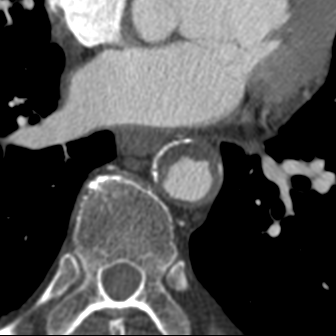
Axial CT angiography image of the chest.
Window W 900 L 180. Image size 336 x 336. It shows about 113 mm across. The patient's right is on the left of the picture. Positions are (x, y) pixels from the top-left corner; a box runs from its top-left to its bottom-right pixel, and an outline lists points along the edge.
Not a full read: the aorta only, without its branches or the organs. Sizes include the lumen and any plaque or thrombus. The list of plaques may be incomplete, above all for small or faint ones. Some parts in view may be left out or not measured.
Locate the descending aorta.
(148, 137)-(223, 200).
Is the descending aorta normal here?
Non-enhancing wall thickening beside a narrowed lumen.
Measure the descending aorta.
25 x 21 mm.
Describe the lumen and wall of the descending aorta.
Contrast-filled lumen: outline (185, 159) (194, 163) (206, 161) (211, 176) (209, 187) (194, 200) (172, 196) (164, 188) (170, 168), on the posterior side, taking 40% of the vessel's area, about 350 HU. Wall thickening: (158, 187), on the right posterior side; outline (194, 140) (206, 141) (215, 148) (220, 176) (212, 179) (206, 160) (194, 162) (185, 158) (171, 166) (167, 179) (161, 180) (158, 162) (166, 150), on the left anterior side. Wall calcification: (155, 174), on the right side; (187, 140), along the anterior wall.